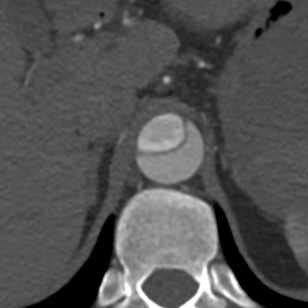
CT angiography of the aorta, axial slice.
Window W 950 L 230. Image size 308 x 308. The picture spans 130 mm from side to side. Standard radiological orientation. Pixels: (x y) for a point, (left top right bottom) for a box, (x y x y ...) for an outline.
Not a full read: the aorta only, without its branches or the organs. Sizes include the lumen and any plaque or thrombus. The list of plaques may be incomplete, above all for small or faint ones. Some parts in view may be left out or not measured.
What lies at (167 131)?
True lumen of the aorta.
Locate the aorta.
(138 114 202 181).
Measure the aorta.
About 28 mm across.
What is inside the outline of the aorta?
True lumen: outline (165 114 173 114 181 120 184 137 180 143 168 150 140 150 138 139 143 128 154 117), along the right anterior wall, about 300 HU. False lumen: outline (189 124 197 131 202 144 200 161 188 175 182 177 149 177 141 169 139 157 156 157 177 152 187 143), on the left posterior side, near 280 HU.
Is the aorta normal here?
Dissection, with two lumens.